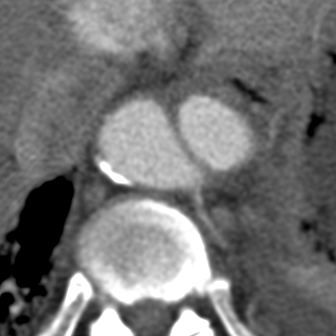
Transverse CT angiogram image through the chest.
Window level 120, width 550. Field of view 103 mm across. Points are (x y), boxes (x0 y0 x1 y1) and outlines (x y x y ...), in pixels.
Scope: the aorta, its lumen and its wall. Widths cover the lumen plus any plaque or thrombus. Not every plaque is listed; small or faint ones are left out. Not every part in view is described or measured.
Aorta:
Descending aorta (97 89 249 187): dissection, about 30 mm wide, cut at a slant. True lumen: outline (190 96 216 100 247 127 249 150 238 163 227 169 213 169 189 147 180 132 178 116), on the left side. False lumen: (139 141), on the right side, near 240 HU. Non-calcified wall material: outline (148 89 188 93 188 99 179 107 178 133 152 99 139 99), on the anterior side, near 40 HU. Calcified plaque: (118 178), along the right posterior wall.
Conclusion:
Dissection of the descending aorta. Aortic wall calcification.